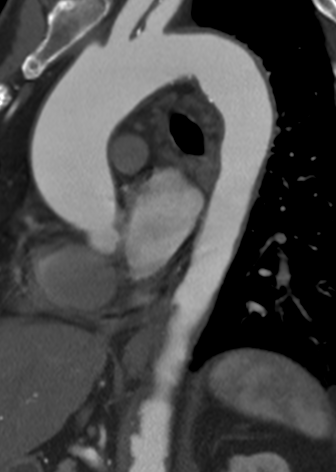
CT angiography, oblique sagittal view along the aortic arch.
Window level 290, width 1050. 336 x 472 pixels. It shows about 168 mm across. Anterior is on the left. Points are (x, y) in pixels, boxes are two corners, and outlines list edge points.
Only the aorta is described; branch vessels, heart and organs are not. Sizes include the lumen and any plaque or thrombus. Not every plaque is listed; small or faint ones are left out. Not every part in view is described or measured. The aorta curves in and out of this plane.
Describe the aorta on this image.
Aorta from the ascending part to the diaphragm: (31, 27)-(270, 471)
- finding: slightly wide in the ascending part (borderline), with no dissection or stenosis
- size: greatest width here about 38 mm